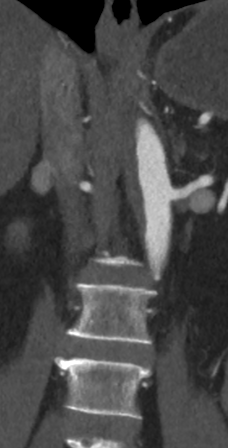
CT angiography of the abdomen, coronal view.
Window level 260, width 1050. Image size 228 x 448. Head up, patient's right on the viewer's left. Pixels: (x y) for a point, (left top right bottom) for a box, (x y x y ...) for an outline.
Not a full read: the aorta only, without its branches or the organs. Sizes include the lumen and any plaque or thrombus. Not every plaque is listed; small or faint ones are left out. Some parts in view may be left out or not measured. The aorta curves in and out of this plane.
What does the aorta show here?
Abdominal aorta outline (140 121 146 122 159 139 170 186 182 194 169 202 170 228 167 234 167 248 159 268 150 264 147 243 142 238 144 235 140 230 136 211 127 191 129 171 126 161 136 155 136 150 126 145 129 133 137 131): dissection, with two lumens. True lumen: outline (144 122 151 127 161 143 170 186 182 194 169 202 170 228 167 234 167 248 158 267 150 264 149 250 145 242 147 220 137 166 139 164 136 154 137 128 140 123), about 520 HU. False lumen: (131 143); (135 191).